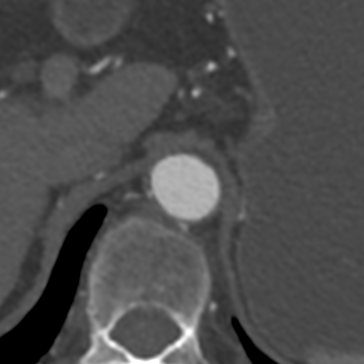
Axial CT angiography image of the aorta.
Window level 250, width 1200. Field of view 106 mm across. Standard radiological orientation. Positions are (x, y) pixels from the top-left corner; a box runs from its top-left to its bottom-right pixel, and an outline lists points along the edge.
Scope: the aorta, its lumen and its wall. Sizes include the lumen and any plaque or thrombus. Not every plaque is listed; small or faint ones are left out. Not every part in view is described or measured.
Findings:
Aorta (150, 155)-(218, 220): not aneurysmal, dissected or narrowed, 21 x 18 mm. Contrast-filled lumen: about 470 HU.
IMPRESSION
No aneurysm, dissection or stenosis here.